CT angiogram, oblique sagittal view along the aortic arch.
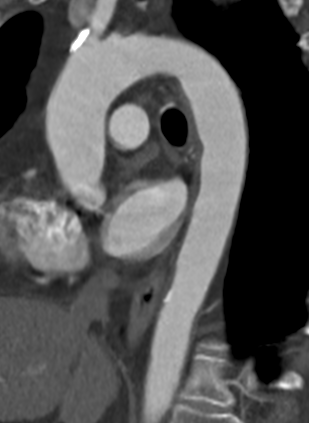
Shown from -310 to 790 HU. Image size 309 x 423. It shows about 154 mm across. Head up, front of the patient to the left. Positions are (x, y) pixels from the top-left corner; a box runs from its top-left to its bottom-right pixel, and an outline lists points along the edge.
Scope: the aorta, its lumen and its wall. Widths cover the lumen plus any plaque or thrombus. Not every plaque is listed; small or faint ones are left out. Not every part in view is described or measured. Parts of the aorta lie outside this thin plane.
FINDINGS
Aorta from the ascending part to the diaphragm outline (95, 34) (167, 34) (201, 47) (224, 67) (242, 110) (245, 180) (175, 400) (162, 422) (147, 422) (141, 413) (142, 382) (159, 304) (189, 220) (198, 130) (176, 77) (144, 73) (105, 112) (102, 191) (69, 191) (55, 173) (47, 104) (70, 44): single lumen, without aneurysm or stenosis, up to about 32 mm wide on this picture. Non-calcified wall material: (170, 280); (193, 330); (196, 184). Calcified plaque: (168, 298).
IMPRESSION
No aneurysm, dissection or stenosis here. Atherosclerosis, with calcified and non-calcified wall material.